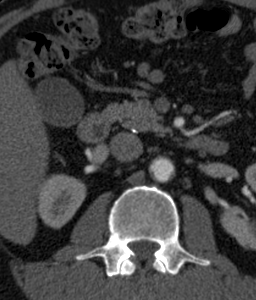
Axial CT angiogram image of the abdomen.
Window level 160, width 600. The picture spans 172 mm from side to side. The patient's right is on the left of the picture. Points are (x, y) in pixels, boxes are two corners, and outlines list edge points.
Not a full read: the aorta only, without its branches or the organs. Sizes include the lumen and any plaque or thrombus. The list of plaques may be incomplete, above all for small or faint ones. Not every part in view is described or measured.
Findings:
Abdominal aorta (149, 156)-(174, 182): no aneurysm, dissection or stenosis, diameter about 18 mm. Patent lumen: outline (161, 159) (166, 160) (172, 166) (172, 170) (169, 172) (167, 179) (164, 180) (158, 179) (154, 173) (155, 171) (151, 167) (156, 161).
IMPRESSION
No aneurysm, dissection or stenosis here.